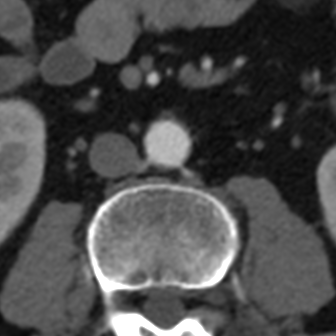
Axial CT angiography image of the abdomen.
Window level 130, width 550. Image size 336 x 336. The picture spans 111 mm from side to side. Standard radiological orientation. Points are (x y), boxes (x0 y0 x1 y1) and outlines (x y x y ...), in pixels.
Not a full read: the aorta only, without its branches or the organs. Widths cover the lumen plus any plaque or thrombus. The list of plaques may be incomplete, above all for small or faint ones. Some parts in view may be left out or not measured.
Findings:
Abdominal aorta outline (160 124 173 124 185 134 185 153 177 163 158 161 147 150 147 137): single lumen, without aneurysm or stenosis, measuring 14 by 13 mm.
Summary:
No aneurysm, dissection or stenosis here.